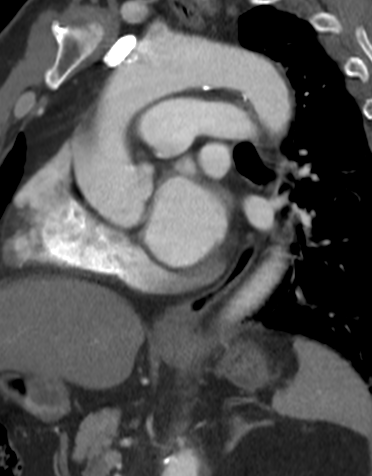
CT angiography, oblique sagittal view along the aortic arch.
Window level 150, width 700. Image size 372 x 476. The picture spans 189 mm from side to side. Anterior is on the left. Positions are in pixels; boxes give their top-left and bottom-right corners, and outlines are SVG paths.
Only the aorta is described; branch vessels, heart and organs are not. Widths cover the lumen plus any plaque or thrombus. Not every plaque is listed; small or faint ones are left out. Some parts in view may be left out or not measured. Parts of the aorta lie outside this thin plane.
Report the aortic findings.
Aorta from the ascending part to the descending thoracic part outline M150 33H178L274 60L273 65L285 70L297 100V113L283 125L297 128L271 129L239 88L186 86L148 101L130 115L123 127L125 152H81L97 145L103 95L116 65Z: single lumen, without aneurysm or stenosis, greatest width here about 30 mm. Non-calcified plaque or thrombus: (x=293, y=105), near 10 HU. Wall calcification: (x=205, y=87).
Descending thoracic aorta outline M288 239L295 243L286 245L293 248V255L276 260V278L271 280L262 297L230 315L233 302L243 290L251 285L263 267L276 260L267 258L270 249Z: single lumen, without aneurysm or stenosis, cut off-center by this plane. Contrast-filled lumen: outline M274 261L278 262V266L276 267V277L271 279V285L254 303L232 314L229 310L233 307V302L237 301L243 290L257 278V275L262 272V268Z. Non-calcified plaque or thrombus: outline M288 239L292 243L286 246L293 248L291 252L293 255L290 258L268 257L271 248L280 246L282 240Z, near 110 HU.
Aorta outline M187 450L197 462L196 475H163L168 466L165 463L167 456L180 454Z: single lumen, without aneurysm or stenosis, only partly in this plane. Wall calcification: (x=167, y=460).